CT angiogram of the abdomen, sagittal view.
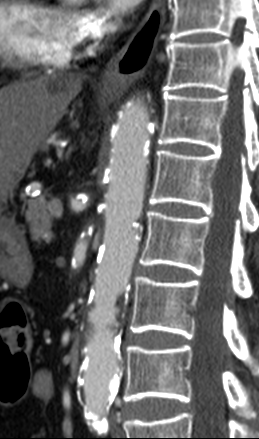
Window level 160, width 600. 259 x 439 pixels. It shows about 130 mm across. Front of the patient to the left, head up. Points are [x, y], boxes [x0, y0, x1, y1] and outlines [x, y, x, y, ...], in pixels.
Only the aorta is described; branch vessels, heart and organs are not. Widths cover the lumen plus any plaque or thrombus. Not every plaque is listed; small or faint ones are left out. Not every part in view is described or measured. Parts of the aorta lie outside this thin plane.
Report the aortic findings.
Abdominal aorta [97, 101, 155, 220]: not aneurysmal, dissected or narrowed, up to about 21 mm wide on this picture. Non-calcified wall material: [147, 106], near 80 HU. Calcified plaque: [100, 208]; [106, 179]; [114, 129]; [121, 115]; [147, 144]; [151, 127].
Abdominal aorta outline [116, 219, 137, 219, 142, 225, 139, 250, 131, 267, 131, 284, 120, 318, 122, 374, 116, 393, 120, 403, 108, 409, 107, 424, 87, 424, 84, 407, 77, 398, 77, 379, 85, 358, 81, 354, 80, 327, 95, 283, 102, 221]: narrowed lumen (stenosis), up to about 20 mm wide on this picture. Contrast-filled lumen: outline [116, 219, 133, 220, 132, 226, 139, 229, 134, 235, 138, 249, 123, 285, 125, 291, 114, 303, 119, 324, 110, 328, 119, 360, 106, 381, 106, 415, 93, 419, 84, 392, 89, 364, 86, 345, 94, 332, 88, 312, 96, 306, 96, 273, 107, 249, 105, 222]. Non-calcified wall material: outline [85, 313, 92, 323, 92, 330, 83, 346, 81, 332, 84, 328]; [118, 317]; [119, 301]. Calcified plaque: [85, 364]; [99, 257]; [104, 424]; [114, 389]; [117, 340]; [135, 224].